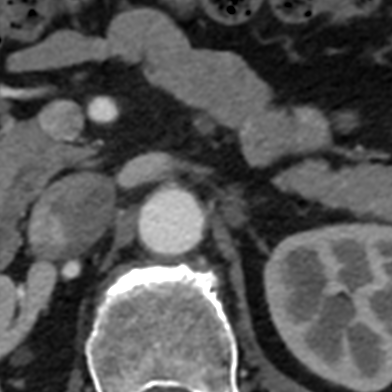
Axial CT angiogram image of the abdomen.
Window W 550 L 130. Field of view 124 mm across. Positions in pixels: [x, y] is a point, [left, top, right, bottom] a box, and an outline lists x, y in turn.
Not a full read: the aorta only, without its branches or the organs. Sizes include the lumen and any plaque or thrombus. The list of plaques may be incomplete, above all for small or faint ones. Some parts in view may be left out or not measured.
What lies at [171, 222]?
Patent lumen of the abdominal aorta.
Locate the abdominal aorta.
[140, 189, 203, 252].
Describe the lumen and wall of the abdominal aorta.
Patent lumen: about 270 HU.
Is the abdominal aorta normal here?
Not aneurysmal, dissected or narrowed.
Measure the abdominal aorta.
Diameter about 20 mm.